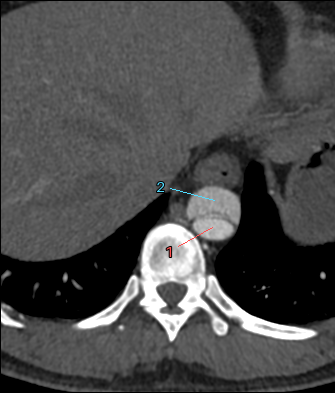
Axial CT angiogram image of the chest.
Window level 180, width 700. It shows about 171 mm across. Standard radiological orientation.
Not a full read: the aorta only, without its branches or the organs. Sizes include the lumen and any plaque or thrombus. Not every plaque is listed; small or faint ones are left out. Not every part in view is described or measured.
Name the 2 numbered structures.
1. True lumen of the descending thoracic aorta.
2. False lumen of the descending thoracic aorta.
Dissection of the descending thoracic aorta.